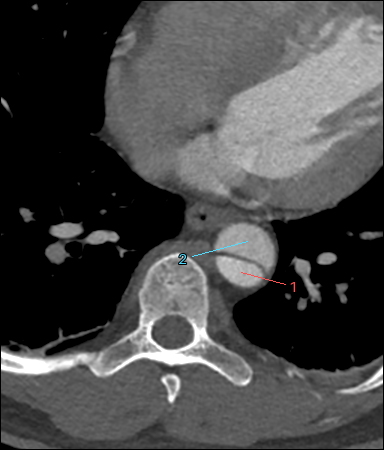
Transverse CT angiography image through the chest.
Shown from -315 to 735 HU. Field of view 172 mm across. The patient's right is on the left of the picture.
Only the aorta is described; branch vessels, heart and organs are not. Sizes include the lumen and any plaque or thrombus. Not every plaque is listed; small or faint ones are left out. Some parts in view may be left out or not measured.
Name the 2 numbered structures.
1. True lumen of the descending thoracic aorta.
2. False lumen of the descending thoracic aorta.
Dissection of the descending thoracic aorta.